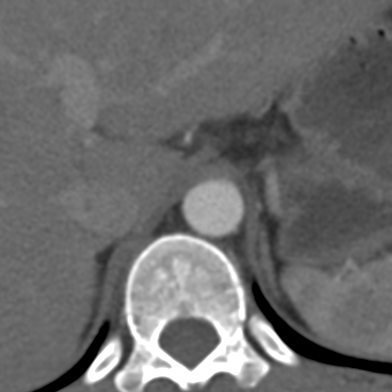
Axial CT angiogram image of the aorta.
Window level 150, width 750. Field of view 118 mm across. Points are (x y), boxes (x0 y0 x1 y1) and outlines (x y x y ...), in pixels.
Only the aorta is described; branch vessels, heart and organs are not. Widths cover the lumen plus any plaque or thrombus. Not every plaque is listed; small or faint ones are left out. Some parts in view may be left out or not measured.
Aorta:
Aorta outline (208 181 231 183 240 197 240 218 225 233 201 233 186 218 188 192): normal, about 17 mm across. Patent lumen: about 270 HU.
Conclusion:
Normal aorta here.